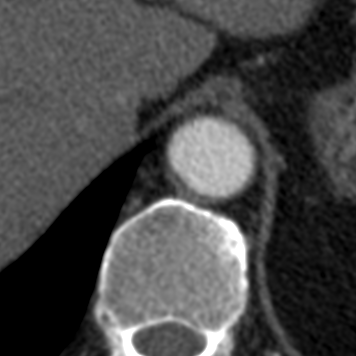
Axial CT angiography image of the aorta.
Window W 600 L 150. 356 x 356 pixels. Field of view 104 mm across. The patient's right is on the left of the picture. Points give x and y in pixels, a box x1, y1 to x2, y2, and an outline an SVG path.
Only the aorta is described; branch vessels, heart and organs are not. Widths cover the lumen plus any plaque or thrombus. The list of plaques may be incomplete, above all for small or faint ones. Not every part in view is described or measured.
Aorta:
Aorta x1=171 y1=121 x2=248 y2=198: no aneurysm, dissection or stenosis, diameter about 23 mm.
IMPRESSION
No aneurysm, dissection or stenosis here.